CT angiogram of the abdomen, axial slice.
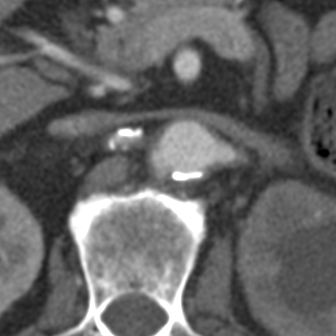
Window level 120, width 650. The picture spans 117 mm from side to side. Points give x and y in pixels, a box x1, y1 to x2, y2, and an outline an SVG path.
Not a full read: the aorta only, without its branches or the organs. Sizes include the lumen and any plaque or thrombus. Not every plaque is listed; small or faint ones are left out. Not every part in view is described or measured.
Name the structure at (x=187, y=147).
Patent lumen of the abdominal aorta.
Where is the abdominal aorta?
x1=149 y1=122 x2=225 y2=184.
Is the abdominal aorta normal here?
Not aneurysmal, dissected or narrowed.
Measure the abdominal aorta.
Diameter about 24 mm.
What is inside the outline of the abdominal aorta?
Patent lumen: outline M183 122L198 124L218 147L225 149V157L197 169H180L170 163L165 165L162 159L156 161L154 154L162 148L166 132Z, near 250 HU. Non-calcified wall material: outline M161 129L165 130L161 148L152 152V142Z, on the right side; (x=208, y=169), on the left posterior side. Wall calcification: (x=178, y=176), along the posterior wall.